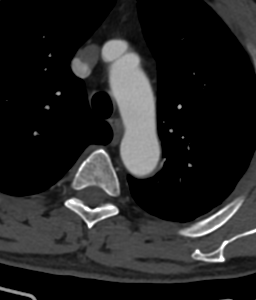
Transverse CT angiography image through the upper chest.
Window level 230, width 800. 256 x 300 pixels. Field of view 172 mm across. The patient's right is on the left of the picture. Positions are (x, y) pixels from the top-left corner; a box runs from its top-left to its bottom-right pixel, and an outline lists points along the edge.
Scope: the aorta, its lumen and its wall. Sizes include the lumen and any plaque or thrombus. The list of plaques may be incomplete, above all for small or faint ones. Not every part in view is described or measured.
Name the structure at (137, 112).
Lumen of the aortic arch.
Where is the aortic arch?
Outline (116, 48) (124, 48) (128, 53) (133, 53) (138, 57) (138, 66) (148, 81) (153, 97) (155, 136) (159, 154) (153, 169) (142, 175) (134, 174) (127, 168) (120, 152) (125, 126) (119, 106) (111, 93) (111, 63) (103, 58) (103, 52) (105, 50).
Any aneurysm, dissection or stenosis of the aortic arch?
Not aneurysmal, dissected or narrowed.
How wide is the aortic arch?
Cut lengthwise, about 25 mm wide.
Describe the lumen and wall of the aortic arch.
Lumen: about 350 HU.